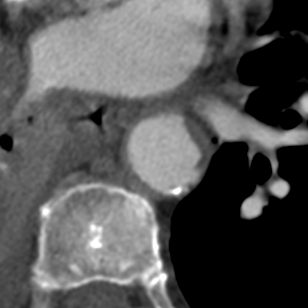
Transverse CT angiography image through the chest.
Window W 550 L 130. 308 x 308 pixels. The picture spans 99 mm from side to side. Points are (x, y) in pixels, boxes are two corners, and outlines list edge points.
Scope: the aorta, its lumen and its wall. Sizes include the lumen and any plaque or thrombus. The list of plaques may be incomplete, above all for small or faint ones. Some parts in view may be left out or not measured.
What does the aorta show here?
Descending aorta: (127, 112)-(208, 192)
- finding: single lumen, without aneurysm or stenosis
- size: about 26 mm across
- patent lumen: outline (161, 116) (178, 116) (187, 140) (197, 150) (193, 165) (197, 176) (186, 184) (172, 184) (169, 192) (143, 180) (129, 154) (129, 140) (138, 124), near 220 HU
- non-calcified plaque or thrombus: (196, 135), along the left wall, near 30 HU
- calcified plaque: (176, 191), on the posterior side